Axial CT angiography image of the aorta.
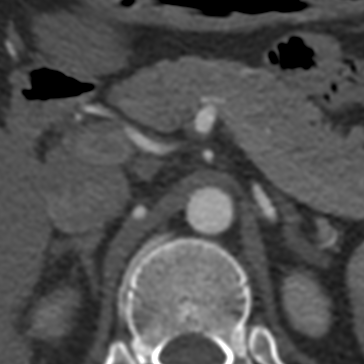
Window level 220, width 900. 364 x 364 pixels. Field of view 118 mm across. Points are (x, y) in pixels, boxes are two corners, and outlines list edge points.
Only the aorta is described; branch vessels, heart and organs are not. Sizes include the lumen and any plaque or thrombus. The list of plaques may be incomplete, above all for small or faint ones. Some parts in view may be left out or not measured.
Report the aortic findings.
Aorta: outline (201, 190) (218, 190) (229, 201) (229, 219) (218, 230) (201, 230) (188, 217) (188, 205)
- finding: not aneurysmal, dissected or narrowed
- size: 14 x 13 mm